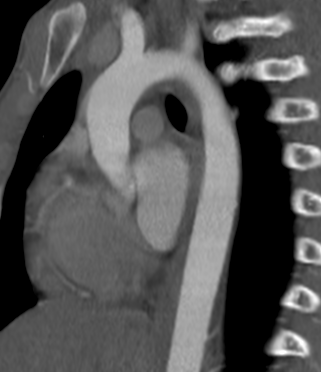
Oblique sagittal (candy-cane) CT angiogram reformat of the thoracic aorta.
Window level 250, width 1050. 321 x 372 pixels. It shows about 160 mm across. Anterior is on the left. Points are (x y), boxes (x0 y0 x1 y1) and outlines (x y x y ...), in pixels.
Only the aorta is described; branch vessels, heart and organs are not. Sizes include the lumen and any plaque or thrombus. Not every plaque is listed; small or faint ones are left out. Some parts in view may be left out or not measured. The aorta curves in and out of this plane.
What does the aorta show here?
Aorta from the ascending part to the diaphragm outline (124 35 143 35 145 53 180 53 185 43 194 43 191 59 220 96 235 143 236 204 199 371 167 368 205 172 201 103 179 76 148 85 129 115 132 169 101 169 86 120 87 97 118 59): unremarkable, greatest width here about 23 mm.